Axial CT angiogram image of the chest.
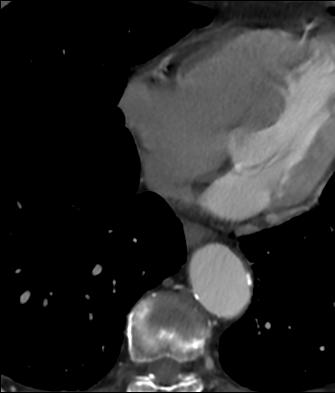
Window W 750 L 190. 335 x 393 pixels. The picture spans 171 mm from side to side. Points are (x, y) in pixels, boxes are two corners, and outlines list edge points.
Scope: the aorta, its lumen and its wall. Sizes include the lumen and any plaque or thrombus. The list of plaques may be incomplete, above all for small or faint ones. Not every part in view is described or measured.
Findings:
Descending thoracic aorta outline (208, 244) (225, 246) (240, 259) (252, 279) (249, 300) (235, 316) (217, 317) (191, 295) (193, 288) (190, 282) (191, 258) (198, 249): single lumen, without dissection or stenosis; this cut does not show the true width, short axis about 30 mm (oblique cut). Lumen: near 270 HU. Calcified plaque: (196, 296), on the right posterior side; (249, 282), along the left wall.
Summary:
No dissection or stenosis here. Atherosclerosis, with calcified plaque.